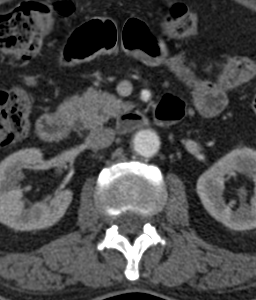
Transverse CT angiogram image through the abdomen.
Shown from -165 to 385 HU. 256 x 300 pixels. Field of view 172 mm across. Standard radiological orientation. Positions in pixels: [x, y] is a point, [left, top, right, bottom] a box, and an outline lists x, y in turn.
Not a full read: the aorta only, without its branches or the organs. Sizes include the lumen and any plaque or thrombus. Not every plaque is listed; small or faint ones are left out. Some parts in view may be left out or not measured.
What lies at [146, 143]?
Contrast-filled lumen of the abdominal aorta.
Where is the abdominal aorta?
[134, 130, 158, 156].
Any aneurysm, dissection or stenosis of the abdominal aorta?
Single lumen, without aneurysm or stenosis.
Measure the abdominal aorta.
Measuring 18 by 17 mm.
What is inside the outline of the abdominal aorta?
Contrast-filled lumen: near 230 HU.